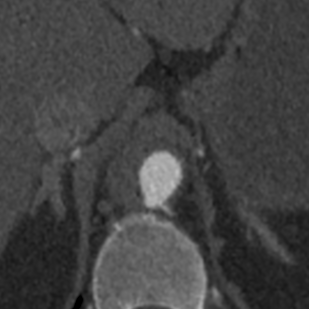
CT angiogram of the aorta, axial slice.
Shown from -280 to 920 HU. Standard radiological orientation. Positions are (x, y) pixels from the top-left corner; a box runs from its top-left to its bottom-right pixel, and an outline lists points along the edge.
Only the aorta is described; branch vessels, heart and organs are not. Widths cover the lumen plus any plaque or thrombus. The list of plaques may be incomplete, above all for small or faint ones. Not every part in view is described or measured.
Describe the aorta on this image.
Aorta: (109, 150)-(182, 207)
- finding: dissection
- true lumen: (160, 175), on the left side
- false lumen: (124, 179), along the right wall, near 50 HU